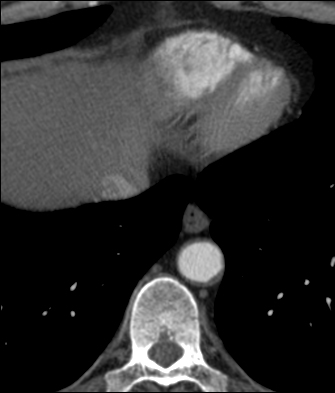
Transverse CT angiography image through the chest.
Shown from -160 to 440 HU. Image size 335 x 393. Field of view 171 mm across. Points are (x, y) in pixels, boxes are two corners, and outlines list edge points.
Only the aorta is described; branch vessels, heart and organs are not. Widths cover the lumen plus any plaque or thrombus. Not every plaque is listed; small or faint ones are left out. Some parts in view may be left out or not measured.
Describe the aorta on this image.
Descending thoracic aorta: (178, 242)-(223, 285)
- finding: no aneurysm, dissection or stenosis
- size: 24 x 22 mm
- non-calcified plaque or thrombus: outline (221, 269) (223, 271) (219, 278) (211, 285) (207, 285) (206, 282), on the left posterior side